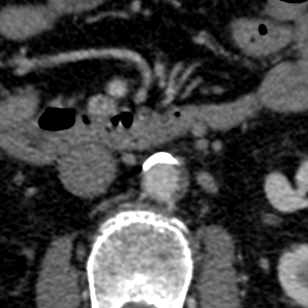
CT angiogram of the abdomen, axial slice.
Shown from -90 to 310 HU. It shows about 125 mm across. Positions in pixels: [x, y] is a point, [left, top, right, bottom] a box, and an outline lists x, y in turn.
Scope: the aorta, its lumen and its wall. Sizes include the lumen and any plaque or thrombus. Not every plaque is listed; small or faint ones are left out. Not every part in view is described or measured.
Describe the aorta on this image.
[{"segment": "abdominal aorta", "location": "[143, 153, 187, 200]", "finding": "no aneurysm, dissection or stenosis", "size": "about 19 mm across", "lumen": "[160, 182], along the right posterior wall", "non-calcified wall material": "outline [181, 164, 187, 170, 187, 183, 172, 198, 171, 193, 179, 188, 176, 183, 179, 179, 177, 168], on the left side, near 50 HU", "wall calcification": "[147, 164], on the right anterior side"}]